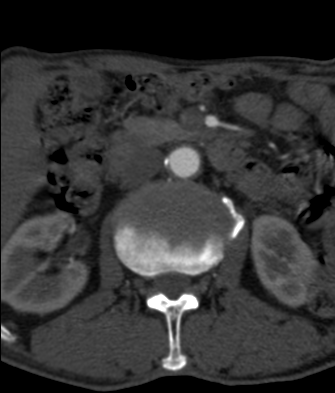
CT angiogram of the abdomen, axial slice.
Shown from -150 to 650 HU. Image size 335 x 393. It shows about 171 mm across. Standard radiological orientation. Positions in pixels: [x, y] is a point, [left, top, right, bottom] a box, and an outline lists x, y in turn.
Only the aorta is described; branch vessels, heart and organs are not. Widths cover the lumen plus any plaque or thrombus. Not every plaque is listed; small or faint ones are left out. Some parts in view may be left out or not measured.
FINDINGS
Abdominal aorta [164, 141, 205, 181]: single lumen, without aneurysm or stenosis, 21 x 20 mm. Contrast-filled lumen: outline [183, 147, 190, 148, 198, 156, 197, 169, 185, 177, 176, 175, 170, 168, 167, 159, 176, 149]. Non-calcified wall material: [202, 159], nearly circumferential. Wall calcification: [166, 161], along the right wall.
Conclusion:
No aneurysm, dissection or stenosis here. Atherosclerosis, with calcified and non-calcified wall material.